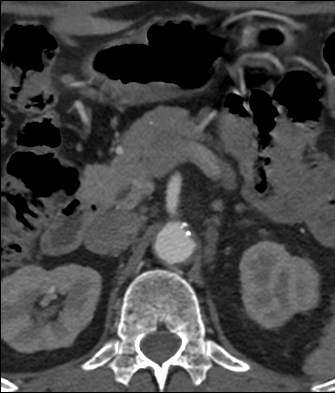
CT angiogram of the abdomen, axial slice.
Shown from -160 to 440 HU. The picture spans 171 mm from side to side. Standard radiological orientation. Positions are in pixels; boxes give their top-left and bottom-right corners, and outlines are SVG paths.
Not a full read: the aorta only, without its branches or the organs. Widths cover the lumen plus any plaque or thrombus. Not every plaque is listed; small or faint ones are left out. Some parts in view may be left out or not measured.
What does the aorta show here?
Abdominal aorta: x1=156 y1=223 x2=193 y2=262
- finding: single lumen, without aneurysm or stenosis
- size: 21 x 19 mm
- calcified plaque: (x=188, y=233), on the left anterior side